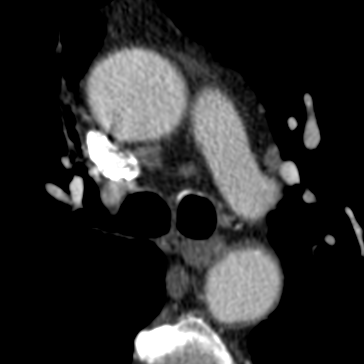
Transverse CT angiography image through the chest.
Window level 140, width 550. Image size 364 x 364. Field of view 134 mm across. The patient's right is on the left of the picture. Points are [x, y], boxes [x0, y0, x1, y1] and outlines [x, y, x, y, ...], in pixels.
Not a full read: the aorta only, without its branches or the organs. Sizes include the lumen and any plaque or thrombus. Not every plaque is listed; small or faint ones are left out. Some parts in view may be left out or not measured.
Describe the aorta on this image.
Ascending aorta [88, 49, 185, 140]: borderline in width, below aneurysm size; no dissection or stenosis, measuring 36 by 34 mm. Lumen: near 240 HU.
Descending aorta [206, 239, 278, 325]: not aneurysmal, dissected or narrowed, about 26 mm wide, cut at a slant. Non-calcified wall material: outline [243, 239, 257, 239, 265, 243, 272, 254, 265, 255, 258, 248, 232, 251, 232, 247], along the anterior wall, about 40 HU.